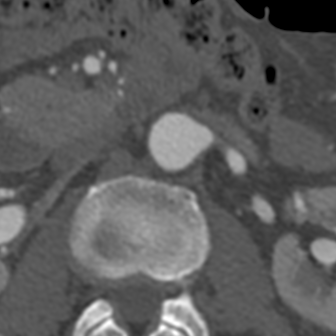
Transverse CT angiogram image through the abdomen.
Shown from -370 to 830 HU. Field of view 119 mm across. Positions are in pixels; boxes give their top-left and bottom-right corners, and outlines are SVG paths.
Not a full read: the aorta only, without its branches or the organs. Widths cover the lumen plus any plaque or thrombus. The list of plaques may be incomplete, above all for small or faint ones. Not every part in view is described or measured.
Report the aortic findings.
Abdominal aorta: x1=149 y1=113 x2=210 y2=168
- finding: not aneurysmal, dissected or narrowed
- size: about 20 mm across
- lumen: near 420 HU